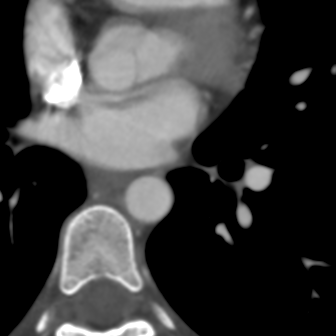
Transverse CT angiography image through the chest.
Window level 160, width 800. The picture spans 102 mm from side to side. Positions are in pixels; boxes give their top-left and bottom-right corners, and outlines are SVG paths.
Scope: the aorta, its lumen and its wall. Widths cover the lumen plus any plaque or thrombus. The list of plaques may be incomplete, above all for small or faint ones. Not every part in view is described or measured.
Aorta:
Descending aorta x1=128 y1=177 x2=169 y2=218: no aneurysm, dissection or stenosis, 13 x 13 mm. Contrast-filled lumen: near 290 HU.
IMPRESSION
No aneurysm, dissection or stenosis here.